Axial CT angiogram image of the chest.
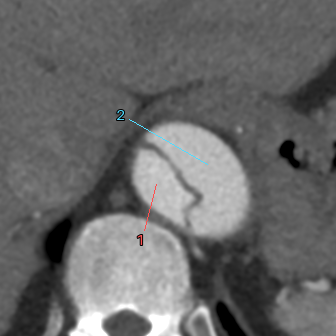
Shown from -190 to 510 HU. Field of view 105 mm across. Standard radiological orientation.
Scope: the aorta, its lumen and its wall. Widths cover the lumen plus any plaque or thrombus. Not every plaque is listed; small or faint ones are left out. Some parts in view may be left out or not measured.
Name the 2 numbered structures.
1. True lumen of the descending thoracic aorta.
2. False lumen of the descending thoracic aorta.
Dissection of the descending thoracic aorta.